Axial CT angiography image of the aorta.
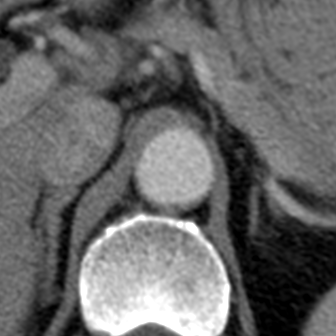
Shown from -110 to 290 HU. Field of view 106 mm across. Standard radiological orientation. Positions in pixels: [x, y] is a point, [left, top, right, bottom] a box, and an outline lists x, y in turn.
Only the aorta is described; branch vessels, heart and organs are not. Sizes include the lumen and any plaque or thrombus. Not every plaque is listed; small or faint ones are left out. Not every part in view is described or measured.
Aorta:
Aorta [138, 127, 212, 202]: no aneurysm, dissection or stenosis, measuring 24 by 24 mm.
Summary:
No aneurysm, dissection or stenosis here.